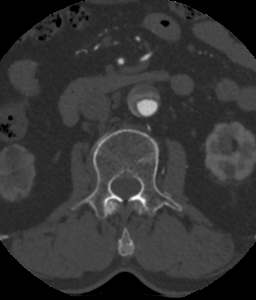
Axial CT angiography image of the abdomen.
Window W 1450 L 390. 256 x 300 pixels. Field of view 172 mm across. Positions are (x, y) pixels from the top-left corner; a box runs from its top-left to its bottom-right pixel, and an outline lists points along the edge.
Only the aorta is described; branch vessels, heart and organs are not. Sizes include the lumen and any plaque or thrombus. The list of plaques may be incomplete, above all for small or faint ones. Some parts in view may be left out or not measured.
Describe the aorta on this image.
Abdominal aorta: (128, 85)-(160, 115)
- finding: dissected, with a true and a false lumen
- size: measuring 23 by 21 mm
- true lumen: outline (143, 99) (152, 99) (157, 103) (157, 108) (152, 114) (142, 115) (138, 111) (136, 104), on the left posterior side, near 730 HU
- false lumen: outline (137, 85) (154, 86) (159, 91) (160, 101) (158, 103) (152, 98) (138, 100) (135, 104) (136, 113) (128, 105) (128, 94) (129, 91), on the anterior side, near 120 HU